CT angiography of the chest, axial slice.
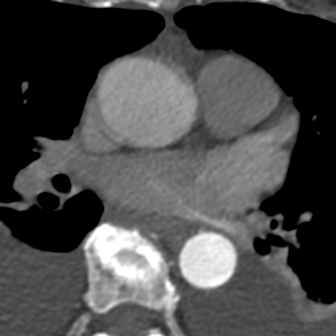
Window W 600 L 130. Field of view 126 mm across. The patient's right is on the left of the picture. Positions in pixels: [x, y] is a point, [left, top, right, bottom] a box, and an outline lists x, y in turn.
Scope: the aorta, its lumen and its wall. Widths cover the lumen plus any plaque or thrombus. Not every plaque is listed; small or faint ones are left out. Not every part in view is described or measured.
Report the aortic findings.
Proximal ascending aorta outline [129, 60, 162, 65, 186, 85, 195, 98, 191, 121, 163, 145, 139, 143, 115, 130, 104, 119, 102, 80, 115, 65]: no aneurysm, dissection or stenosis, about 33 mm across. Lumen: about 180 HU.
Descending thoracic aorta outline [200, 233, 223, 235, 234, 246, 234, 272, 216, 286, 198, 286, 189, 281, 181, 270, 181, 252, 185, 244]: not aneurysmal, dissected or narrowed, 21 x 20 mm.